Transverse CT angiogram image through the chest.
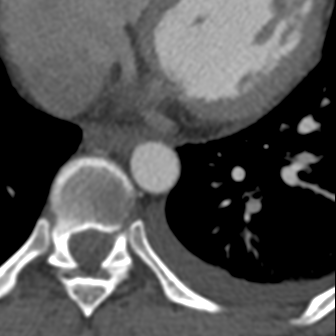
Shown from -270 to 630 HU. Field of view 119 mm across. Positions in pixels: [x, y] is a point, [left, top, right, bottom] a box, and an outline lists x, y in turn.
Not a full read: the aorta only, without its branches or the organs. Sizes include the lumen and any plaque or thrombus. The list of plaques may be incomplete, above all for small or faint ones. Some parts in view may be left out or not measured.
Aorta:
Descending aorta outline [147, 144, 169, 148, 176, 159, 174, 177, 163, 188, 147, 188, 137, 180, 134, 157]: unremarkable, diameter about 16 mm.
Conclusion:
Normal aorta here.